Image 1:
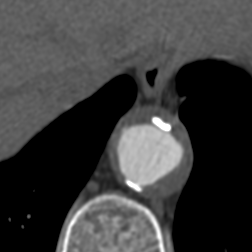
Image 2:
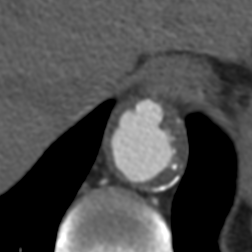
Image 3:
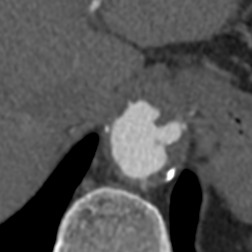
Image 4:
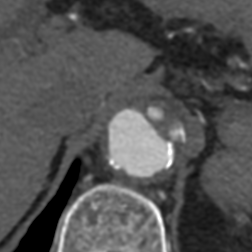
CT angiogram of the aorta, axial stack going downward.
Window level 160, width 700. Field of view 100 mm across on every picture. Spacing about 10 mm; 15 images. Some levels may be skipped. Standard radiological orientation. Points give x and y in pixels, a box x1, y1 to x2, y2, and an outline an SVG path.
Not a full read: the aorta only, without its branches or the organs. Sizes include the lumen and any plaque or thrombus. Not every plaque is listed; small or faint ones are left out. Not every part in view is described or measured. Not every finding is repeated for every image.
Image 3. Aorta outline M141 99H159L169 104L189 128L187 147L177 172L160 184H143L128 176L112 153L111 133L114 123L124 115L130 102Z: mild dilatation, diameter about 32 mm. Patent lumen: (x=137, y=154). Non-calcified plaque or thrombus: (x=167, y=114), on the left anterior side; (x=175, y=151), along the left posterior wall. Wall calcification: (x=170, y=174), on the left posterior side.
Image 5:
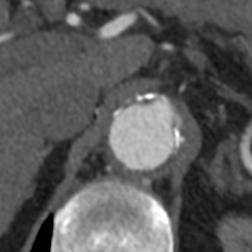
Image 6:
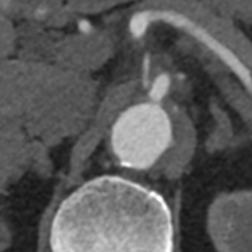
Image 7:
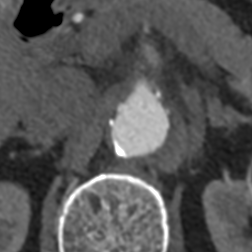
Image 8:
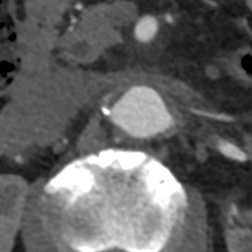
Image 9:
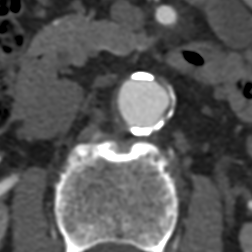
Image 9. Abdominal aorta outline M133 72L158 75L174 92L172 115L159 130L149 135L131 133L121 127L111 113L114 89Z: wall thickening from plaque or thrombus, without a tight stenosis, 26 x 24 mm. Patent lumen: (x=141, y=103), 55% of the cross-section. Non-calcified plaque or thrombus: (x=117, y=115), along the right wall; (x=159, y=80), on the left anterior side. Wall calcification: (x=136, y=131), on the posterior side; (x=140, y=75), along the anterior wall.
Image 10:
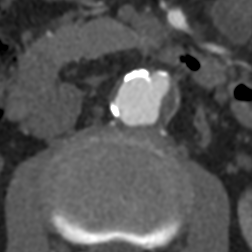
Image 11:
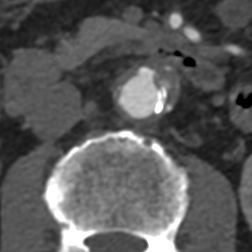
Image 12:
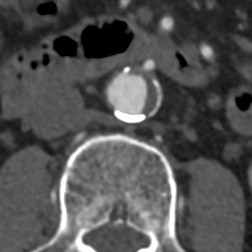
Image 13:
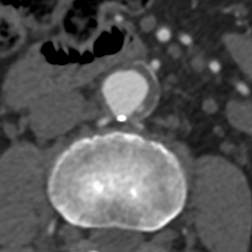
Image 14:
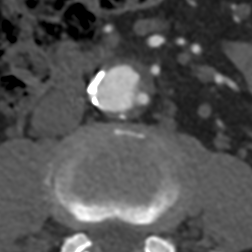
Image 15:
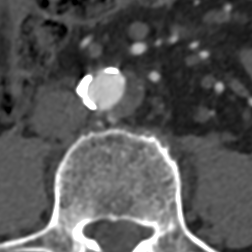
Image 14. Abdominal aorta outline M117 58L138 60L149 69L154 79L152 101L144 111L133 117L118 118L111 115L94 105L87 93V84L92 77L104 65Z: wall thickened by plaque or thrombus, with at most mild narrowing of the lumen, diameter about 25 mm. Patent lumen: (x=119, y=88), 45% of the cross-section. Non-calcified plaque or thrombus: (x=146, y=84), along the left wall. Wall calcification: (x=92, y=88), along the right wall.
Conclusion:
Stenosis of the abdominal aorta, seen from images 11 to 15. Wall thickening (plaque or thrombus) of the abdominal aorta, seen from images 9 to 14. Dilatation of the descending aorta, seen on image 2. Mild dilatation of the aorta, seen from images 3 to 5. Calcified and non-calcified wall material.